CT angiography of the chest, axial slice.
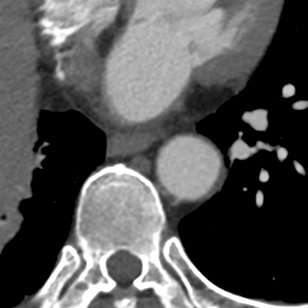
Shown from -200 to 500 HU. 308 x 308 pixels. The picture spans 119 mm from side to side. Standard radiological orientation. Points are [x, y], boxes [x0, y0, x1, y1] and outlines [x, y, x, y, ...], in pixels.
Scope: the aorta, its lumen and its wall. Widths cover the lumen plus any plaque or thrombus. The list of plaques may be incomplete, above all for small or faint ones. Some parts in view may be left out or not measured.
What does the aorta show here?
Descending thoracic aorta outline [186, 134, 210, 139, 221, 150, 226, 164, 221, 188, 210, 199, 196, 204, 172, 199, 161, 188, 156, 174, 161, 150, 172, 139]: not aneurysmal, dissected or narrowed, 27 x 27 mm. Contrast-filled lumen: [187, 168]. Non-calcified plaque or thrombus: [217, 183], along the left wall, about 50 HU.